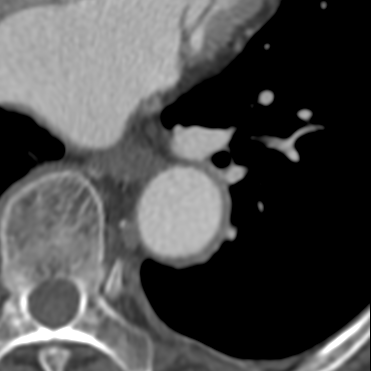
Transverse CT angiography image through the chest.
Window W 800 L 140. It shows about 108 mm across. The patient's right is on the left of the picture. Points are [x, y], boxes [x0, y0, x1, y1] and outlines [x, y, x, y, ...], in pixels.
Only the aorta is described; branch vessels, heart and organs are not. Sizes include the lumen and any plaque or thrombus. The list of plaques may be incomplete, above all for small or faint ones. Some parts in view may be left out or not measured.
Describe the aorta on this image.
Descending aorta [139, 168, 220, 254]: no aneurysm, dissection or stenosis, about 25 mm across.